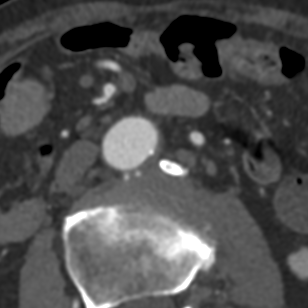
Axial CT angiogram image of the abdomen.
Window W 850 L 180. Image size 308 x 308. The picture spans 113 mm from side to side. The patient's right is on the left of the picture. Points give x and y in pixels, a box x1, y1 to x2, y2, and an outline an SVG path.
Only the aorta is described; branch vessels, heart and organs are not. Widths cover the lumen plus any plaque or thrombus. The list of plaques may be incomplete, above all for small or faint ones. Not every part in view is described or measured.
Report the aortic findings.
Abdominal aorta x1=103 y1=117 x2=157 y2=173: single lumen, without aneurysm or stenosis, measuring 22 by 18 mm.